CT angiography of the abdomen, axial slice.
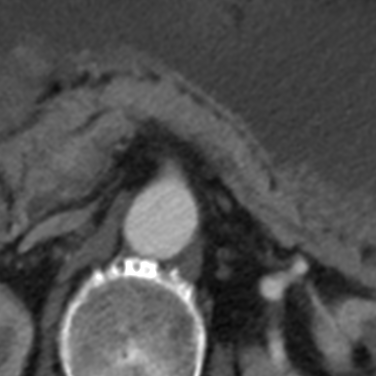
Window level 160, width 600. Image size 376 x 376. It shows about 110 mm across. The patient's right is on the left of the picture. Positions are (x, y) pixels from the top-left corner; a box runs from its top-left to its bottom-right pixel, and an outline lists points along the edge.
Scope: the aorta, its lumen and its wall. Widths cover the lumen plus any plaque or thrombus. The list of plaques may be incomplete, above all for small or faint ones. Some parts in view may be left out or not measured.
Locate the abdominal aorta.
(126, 179)-(194, 256).
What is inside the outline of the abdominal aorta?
Lumen: near 250 HU.
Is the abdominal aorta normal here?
No aneurysm, dissection or stenosis.
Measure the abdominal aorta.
Measuring 24 by 19 mm.